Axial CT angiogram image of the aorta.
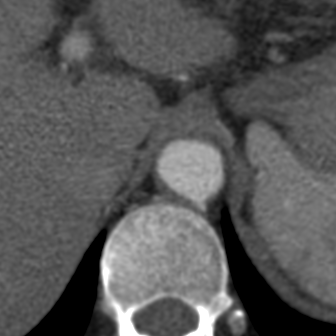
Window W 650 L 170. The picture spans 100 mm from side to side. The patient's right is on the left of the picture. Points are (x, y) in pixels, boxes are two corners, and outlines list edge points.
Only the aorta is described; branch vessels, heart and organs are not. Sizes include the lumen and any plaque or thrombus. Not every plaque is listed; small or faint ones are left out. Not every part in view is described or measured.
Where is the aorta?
(157, 140)-(221, 202).
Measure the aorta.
20 x 18 mm.
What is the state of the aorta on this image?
Single lumen, without aneurysm or stenosis.
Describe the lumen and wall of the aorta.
Lumen: about 270 HU.